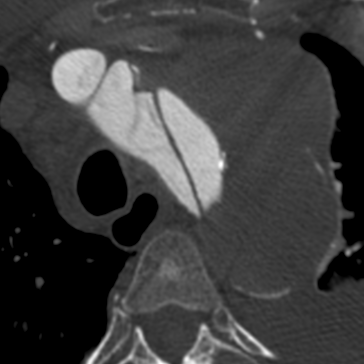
Transverse CT angiogram image through the upper chest.
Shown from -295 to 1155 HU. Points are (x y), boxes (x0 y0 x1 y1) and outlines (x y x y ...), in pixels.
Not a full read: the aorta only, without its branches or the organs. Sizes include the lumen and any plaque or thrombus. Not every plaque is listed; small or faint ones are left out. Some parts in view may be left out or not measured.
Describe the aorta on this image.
Aortic arch outline (226 38 275 40 301 52 321 72 330 92 323 160 334 198 332 239 314 268 280 298 237 291 212 257 207 222 178 203 150 165 113 147 66 100 75 83 118 58 139 68 139 84 145 90 170 87 197 49): dissected and aneurysmal. True lumen: (195 139), about 770 HU. False lumen: outline (113 61 139 77 139 83 132 86 134 92 146 90 154 94 155 109 168 128 168 140 184 160 184 171 200 206 199 216 178 202 150 165 114 147 84 110 67 100 75 83 100 67 110 67), near 720 HU. Non-calcified plaque or thrombus: outline (226 38 275 40 301 52 330 92 323 158 314 145 307 155 321 183 332 187 332 239 302 280 280 289 247 289 216 265 207 219 216 217 228 160 207 119 174 92 183 63), near 50 HU.